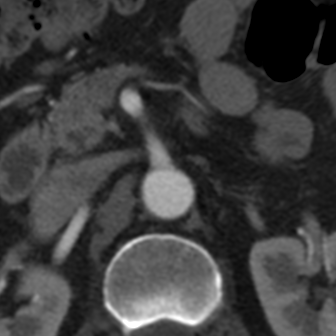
CT angiography of the abdomen, axial slice.
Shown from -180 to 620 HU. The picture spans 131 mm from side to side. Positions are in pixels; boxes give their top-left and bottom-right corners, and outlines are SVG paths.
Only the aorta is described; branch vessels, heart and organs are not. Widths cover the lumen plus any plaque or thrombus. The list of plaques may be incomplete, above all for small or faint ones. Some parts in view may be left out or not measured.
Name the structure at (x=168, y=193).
Contrast-filled lumen of the abdominal aorta.
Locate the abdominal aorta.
Outline M160 170L184 176L190 186L189 203L178 214L163 216L147 204V177Z.
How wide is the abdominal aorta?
Measuring 19 by 18 mm.
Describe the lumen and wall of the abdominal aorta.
Contrast-filled lumen: near 350 HU.
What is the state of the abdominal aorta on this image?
Single lumen, without aneurysm or stenosis.